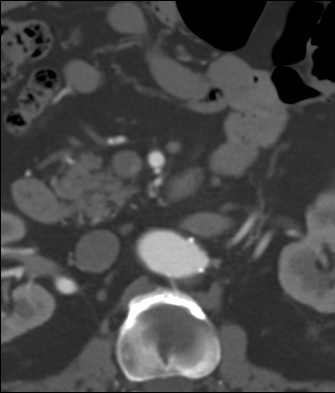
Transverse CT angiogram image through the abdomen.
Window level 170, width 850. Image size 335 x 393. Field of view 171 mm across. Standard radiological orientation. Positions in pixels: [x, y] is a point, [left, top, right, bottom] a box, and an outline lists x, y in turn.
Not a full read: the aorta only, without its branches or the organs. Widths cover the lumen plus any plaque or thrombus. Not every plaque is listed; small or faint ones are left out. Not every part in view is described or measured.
Findings:
Abdominal aorta [138, 231, 206, 281]: single lumen, without aneurysm or stenosis, short axis about 25 mm (oblique cut). Non-calcified plaque or thrombus: [192, 278], on the left posterior side, near 50 HU. Calcified plaque: [191, 240], along the left anterior wall; [200, 269], on the left posterior side.
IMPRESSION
No aneurysm, dissection or stenosis here. Atherosclerosis, with calcified and non-calcified wall material.